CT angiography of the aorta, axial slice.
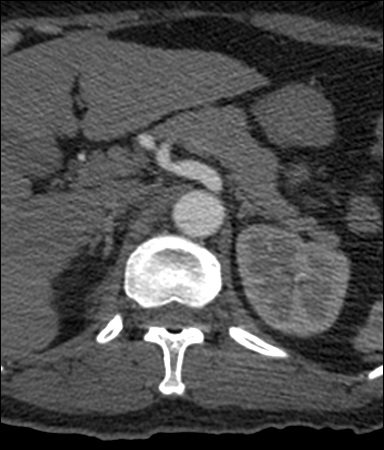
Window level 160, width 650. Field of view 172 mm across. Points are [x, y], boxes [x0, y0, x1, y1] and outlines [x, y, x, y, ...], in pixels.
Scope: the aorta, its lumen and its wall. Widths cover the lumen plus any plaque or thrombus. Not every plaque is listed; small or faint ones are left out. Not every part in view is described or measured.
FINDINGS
Aorta [174, 188, 224, 236]: single lumen, without aneurysm or stenosis, measuring 23 by 21 mm.
Summary:
No aneurysm, dissection or stenosis here.